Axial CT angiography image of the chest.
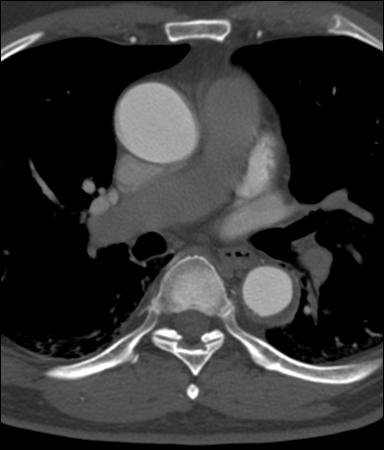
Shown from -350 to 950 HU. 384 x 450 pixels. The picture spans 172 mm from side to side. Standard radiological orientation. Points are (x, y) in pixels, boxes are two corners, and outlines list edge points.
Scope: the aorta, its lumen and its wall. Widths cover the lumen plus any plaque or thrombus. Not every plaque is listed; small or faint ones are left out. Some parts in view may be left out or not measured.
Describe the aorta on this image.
Proximal ascending aorta: (116, 83)-(195, 162)
- finding: single lumen, without dissection or stenosis; this cut does not show the true width
- size: short axis about 33 mm (oblique cut)
- contrast-filled lumen: near 470 HU
Descending aorta: (243, 267)-(296, 320)
- finding: no aneurysm, dissection or stenosis
- size: about 24 mm across
- non-calcified wall material: outline (293, 295) (296, 295) (296, 302) (287, 315) (278, 320) (267, 320) (269, 315) (276, 314) (287, 306), along the left posterior wall, near 30 HU